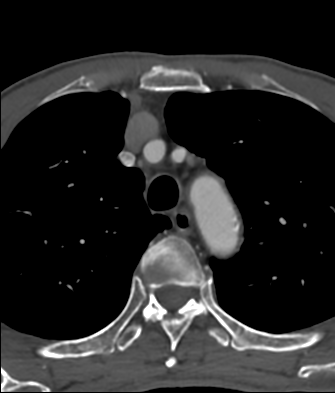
Axial CT angiogram image of the upper chest.
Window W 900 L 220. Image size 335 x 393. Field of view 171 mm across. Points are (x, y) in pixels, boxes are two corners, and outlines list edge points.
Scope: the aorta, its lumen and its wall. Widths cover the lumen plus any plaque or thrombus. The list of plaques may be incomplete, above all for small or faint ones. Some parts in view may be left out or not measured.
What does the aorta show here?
Aortic arch (190, 176)-(239, 253): single lumen, without aneurysm or stenosis, cut lengthwise, about 20 mm wide. Calcified plaque: (236, 228).